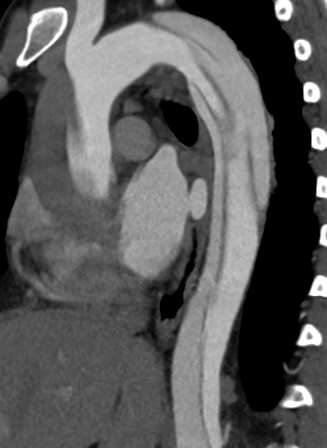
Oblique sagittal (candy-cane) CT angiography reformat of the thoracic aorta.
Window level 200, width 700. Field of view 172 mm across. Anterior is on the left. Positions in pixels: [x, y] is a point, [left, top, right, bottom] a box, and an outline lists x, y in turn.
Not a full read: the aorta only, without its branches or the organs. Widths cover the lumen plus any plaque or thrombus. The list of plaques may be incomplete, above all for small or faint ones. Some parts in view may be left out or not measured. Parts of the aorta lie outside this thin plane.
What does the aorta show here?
Aorta from the arch to the diaphragm outline [157, 13, 182, 13, 223, 33, 256, 82, 266, 127, 267, 199, 258, 211, 252, 266, 219, 364, 220, 447, 178, 447, 173, 393, 179, 334, 198, 291, 212, 233, 212, 136, 197, 110, 187, 76, 165, 62, 145, 72, 129, 69, 117, 34, 127, 25, 150, 22]: dissection, with two lumens, greatest width here about 33 mm. True lumen: [144, 46]; [239, 246]. False lumen: [185, 396]; [237, 86].